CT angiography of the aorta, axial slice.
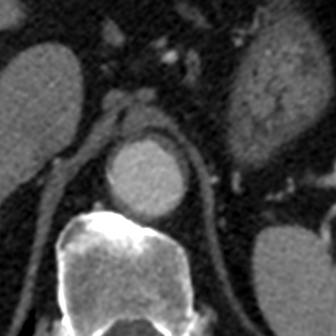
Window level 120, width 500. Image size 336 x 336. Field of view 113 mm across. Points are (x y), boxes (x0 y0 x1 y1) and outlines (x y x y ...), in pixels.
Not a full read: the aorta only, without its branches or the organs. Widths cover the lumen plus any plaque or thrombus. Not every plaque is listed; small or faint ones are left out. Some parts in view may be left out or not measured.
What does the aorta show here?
Aorta: (106 138 186 218)
- finding: single lumen, without aneurysm or stenosis
- size: measuring 27 by 27 mm
- non-calcified wall material: (125 207), on the right posterior side